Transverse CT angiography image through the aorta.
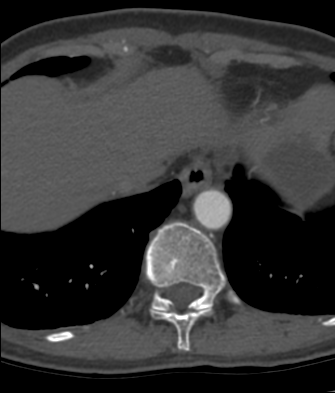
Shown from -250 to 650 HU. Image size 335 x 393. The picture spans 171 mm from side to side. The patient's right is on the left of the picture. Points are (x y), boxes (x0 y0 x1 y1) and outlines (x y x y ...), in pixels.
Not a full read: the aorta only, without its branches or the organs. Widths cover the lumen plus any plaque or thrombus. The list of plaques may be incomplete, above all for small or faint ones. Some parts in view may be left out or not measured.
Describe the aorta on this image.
Aorta (194 190 230 228): not aneurysmal, dissected or narrowed, about 20 mm across. Contrast-filled lumen: about 360 HU.